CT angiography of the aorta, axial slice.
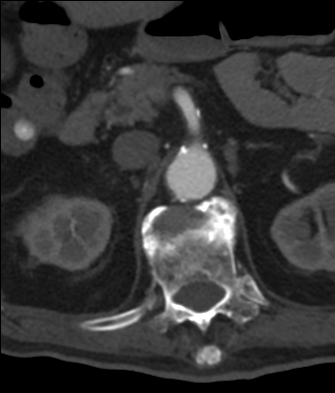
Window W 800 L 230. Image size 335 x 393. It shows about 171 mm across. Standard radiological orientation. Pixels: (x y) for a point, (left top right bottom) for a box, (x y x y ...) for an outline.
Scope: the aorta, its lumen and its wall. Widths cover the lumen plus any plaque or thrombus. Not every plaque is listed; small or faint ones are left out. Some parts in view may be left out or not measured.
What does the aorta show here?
Aorta: (168 144 214 201)
- finding: no aneurysm, dissection or stenosis
- size: short axis about 24 mm (oblique cut)
- calcified plaque: (183 150), along the anterior wall